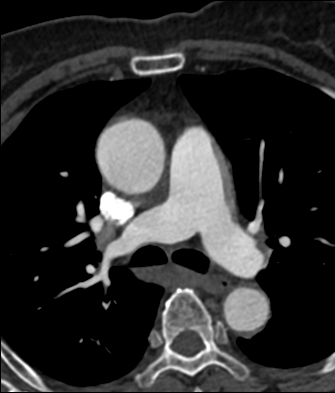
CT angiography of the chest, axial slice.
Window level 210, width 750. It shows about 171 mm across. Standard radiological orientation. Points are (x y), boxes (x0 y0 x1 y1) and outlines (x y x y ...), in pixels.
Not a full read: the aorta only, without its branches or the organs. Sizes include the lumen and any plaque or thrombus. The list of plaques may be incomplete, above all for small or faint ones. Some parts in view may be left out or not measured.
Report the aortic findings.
[{"segment": "ascending aorta", "location": "(97 119 164 193)", "finding": "slightly wide (borderline), with no dissection or stenosis", "size": "diameter about 37 mm", "contrast-filled lumen": "near 360 HU"},
{"segment": "descending thoracic aorta", "location": "(224 282 268 336)", "finding": "not aneurysmal, dissected or narrowed", "size": "measuring 28 by 22 mm", "non-calcified wall material": "(245 333), on the posterior side; outline (244 282 256 283 262 290 245 287 242 285), on the anterior side"}]